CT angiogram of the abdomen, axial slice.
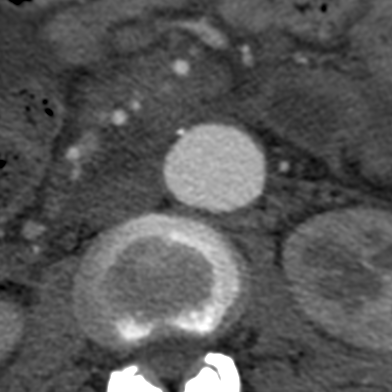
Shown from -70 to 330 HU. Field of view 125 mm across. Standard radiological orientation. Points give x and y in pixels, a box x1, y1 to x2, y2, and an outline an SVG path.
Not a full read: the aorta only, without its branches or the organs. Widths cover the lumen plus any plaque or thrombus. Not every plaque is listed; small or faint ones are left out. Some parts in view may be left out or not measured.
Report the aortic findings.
Abdominal aorta x1=165 y1=125 x2=262 y2=210: aneurysmal dilatation, measuring 32 by 28 mm. Lumen: near 200 HU.